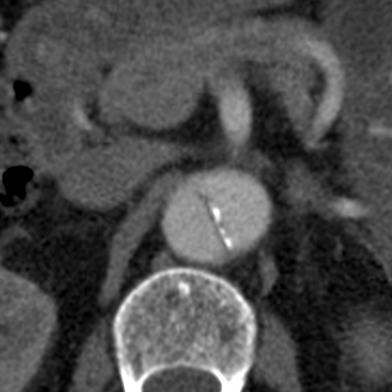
Transverse CT angiogram image through the aorta.
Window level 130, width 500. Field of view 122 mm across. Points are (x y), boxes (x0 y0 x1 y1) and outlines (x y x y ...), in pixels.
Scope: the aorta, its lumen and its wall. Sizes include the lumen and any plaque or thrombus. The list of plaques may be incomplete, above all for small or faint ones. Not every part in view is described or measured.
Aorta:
Aorta (164 171 269 260): dissection, 34 x 27 mm. True lumen: outline (220 171 235 171 240 177 248 175 264 190 269 202 264 230 247 247 233 248 231 229 220 221 218 201 213 196 204 196 194 180 197 175 217 175), on the left anterior side, near 190 HU. False lumen: outline (191 178 200 191 198 198 204 200 209 213 206 219 212 221 211 226 221 238 223 255 217 260 191 260 178 254 164 232 164 212 171 197), on the right posterior side, near 170 HU. Wall calcification: (216 212).
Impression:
Dissection of the aorta. Aortic wall calcification.